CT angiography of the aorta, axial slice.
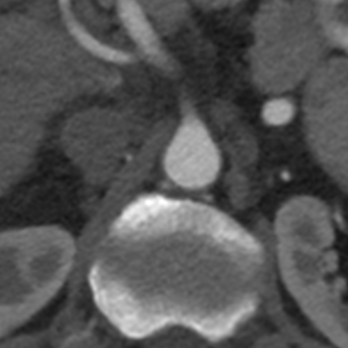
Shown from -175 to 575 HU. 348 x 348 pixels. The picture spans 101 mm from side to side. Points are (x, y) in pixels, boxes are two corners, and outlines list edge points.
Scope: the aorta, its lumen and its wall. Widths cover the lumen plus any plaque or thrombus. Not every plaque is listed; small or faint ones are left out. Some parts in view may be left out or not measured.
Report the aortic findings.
Aorta: (163, 125)-(220, 188)
- finding: not aneurysmal, dissected or narrowed
- size: 19 x 17 mm
- lumen: near 320 HU